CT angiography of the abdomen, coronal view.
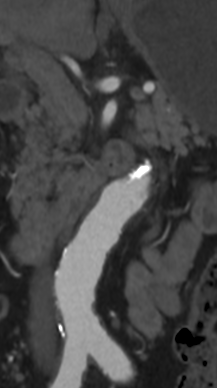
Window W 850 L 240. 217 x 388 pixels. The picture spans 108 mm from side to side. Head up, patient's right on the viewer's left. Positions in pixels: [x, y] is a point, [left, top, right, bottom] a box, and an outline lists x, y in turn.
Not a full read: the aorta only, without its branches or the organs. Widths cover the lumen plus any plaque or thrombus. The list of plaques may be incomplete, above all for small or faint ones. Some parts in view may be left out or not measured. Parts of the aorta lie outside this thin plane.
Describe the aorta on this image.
Abdominal aorta: outline [140, 166, 151, 167, 147, 197, 124, 222, 118, 239, 105, 255, 91, 303, 93, 314, 126, 358, 62, 358, 66, 342, 60, 330, 54, 293, 54, 269, 59, 265, 58, 259, 70, 239, 77, 235, 96, 196, 100, 196, 112, 181, 122, 179]
- finding: not aneurysmal, dissected or narrowed
- size: up to about 21 mm wide on this picture
- calcified plaque: [60, 327]; [65, 251]; [142, 170]